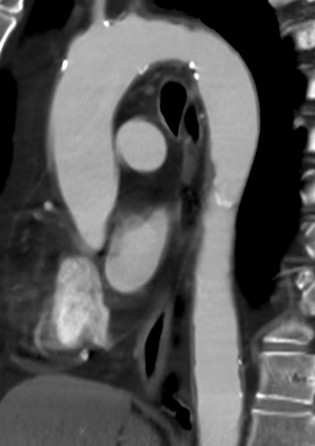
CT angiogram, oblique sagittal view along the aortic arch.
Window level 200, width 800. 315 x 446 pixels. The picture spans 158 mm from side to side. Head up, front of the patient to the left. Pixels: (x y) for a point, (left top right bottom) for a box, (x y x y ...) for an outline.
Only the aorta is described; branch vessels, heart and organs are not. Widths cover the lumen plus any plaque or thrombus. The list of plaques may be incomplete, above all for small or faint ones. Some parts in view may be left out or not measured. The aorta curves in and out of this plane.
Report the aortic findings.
Aorta from the ascending part to the descending thoracic part outline (123 13 222 40 240 60 257 100 256 140 235 202 228 252 244 405 236 445 201 445 196 425 190 342 210 126 187 63 153 61 119 97 110 144 116 189 62 189 58 180 50 133 62 76 58 63 92 22 115 21): not aneurysmal, dissected or narrowed, up to about 34 mm wide on this picture. Non-calcified wall material: (192 345); outline (209 160 214 165 214 188 209 193 210 197 205 199 205 195 209 192 207 172). Calcified plaque: (65 64); (107 23); (192 65); (240 395).